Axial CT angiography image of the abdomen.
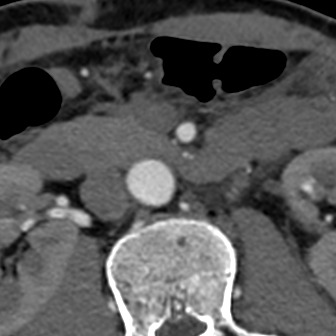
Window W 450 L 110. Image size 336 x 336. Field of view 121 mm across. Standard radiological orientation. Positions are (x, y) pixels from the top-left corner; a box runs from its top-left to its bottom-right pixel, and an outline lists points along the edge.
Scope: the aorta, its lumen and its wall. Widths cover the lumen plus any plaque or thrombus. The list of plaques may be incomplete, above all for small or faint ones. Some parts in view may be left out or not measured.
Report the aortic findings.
Abdominal aorta (129, 161)-(171, 203): not aneurysmal, dissected or narrowed, about 16 mm across. Lumen: about 230 HU.